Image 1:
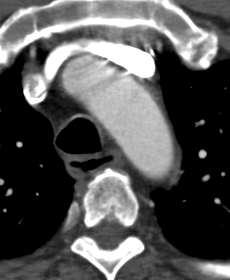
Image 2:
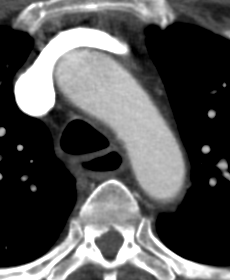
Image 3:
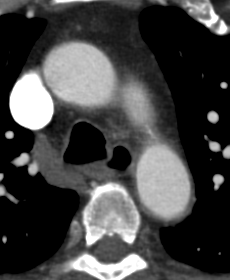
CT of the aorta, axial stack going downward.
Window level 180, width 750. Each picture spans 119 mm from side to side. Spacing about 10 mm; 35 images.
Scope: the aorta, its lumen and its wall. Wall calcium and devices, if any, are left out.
Images 1-3 pass through the ascending aorta, aortic arch and descending aorta.
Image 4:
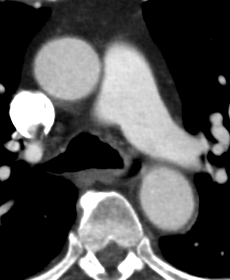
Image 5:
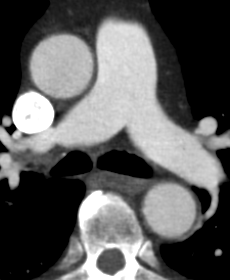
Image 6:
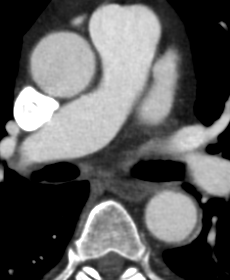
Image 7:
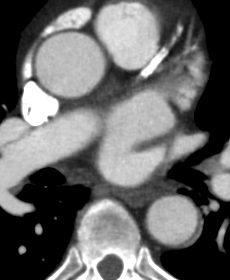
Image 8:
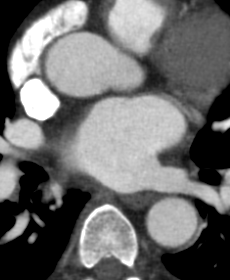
Images 4-8 pass through the ascending aorta and descending aorta.
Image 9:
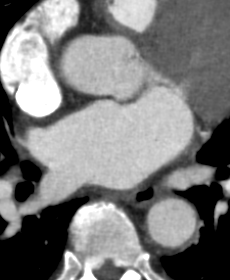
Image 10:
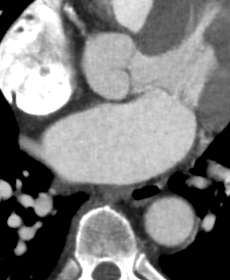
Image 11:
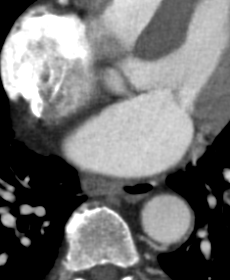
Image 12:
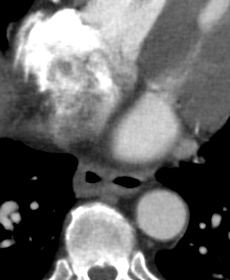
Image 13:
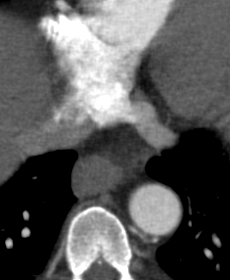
Images 9 to 13: proximal ascending aorta and descending aorta.
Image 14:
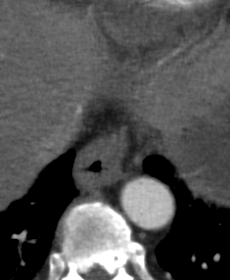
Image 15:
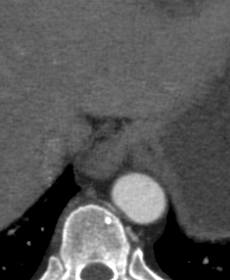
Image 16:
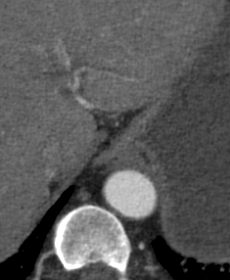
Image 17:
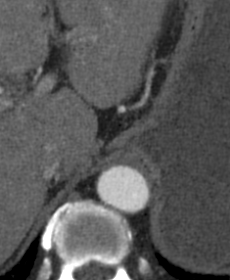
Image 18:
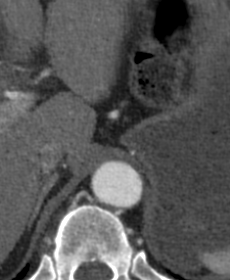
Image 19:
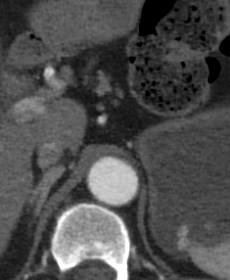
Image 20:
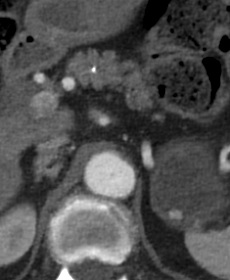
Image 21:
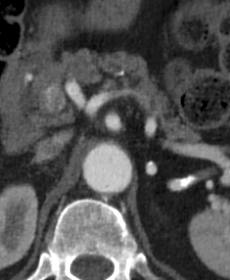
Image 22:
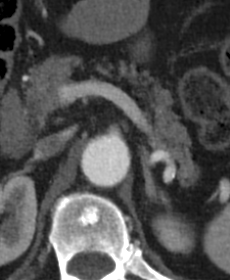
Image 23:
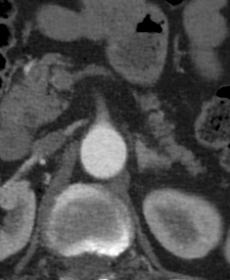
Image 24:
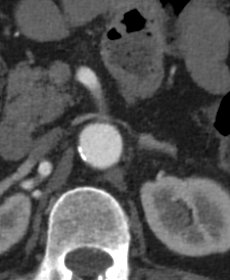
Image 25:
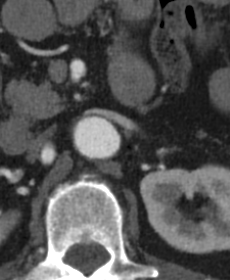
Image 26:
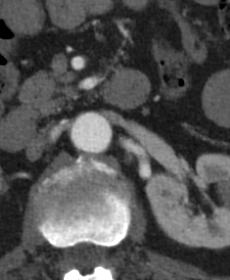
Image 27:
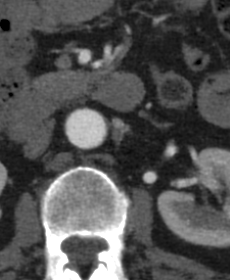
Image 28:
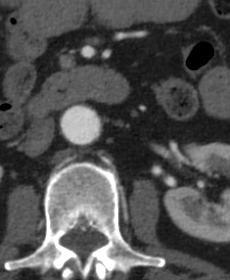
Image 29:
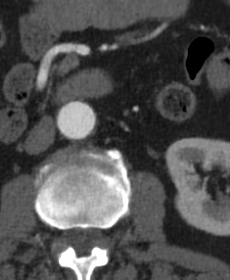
Images 27-29 pass through the abdominal aorta.
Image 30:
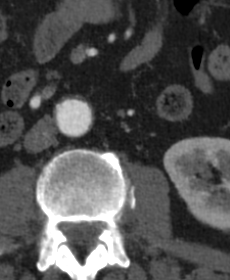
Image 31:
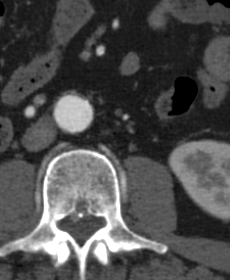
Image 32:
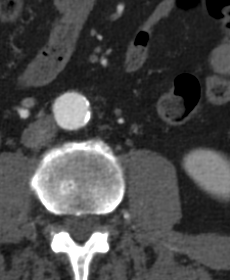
Images 30-32 pass through the abdominal aorta.
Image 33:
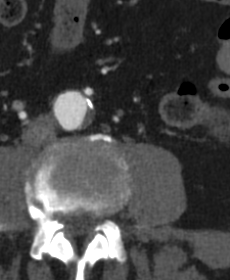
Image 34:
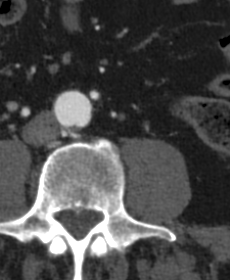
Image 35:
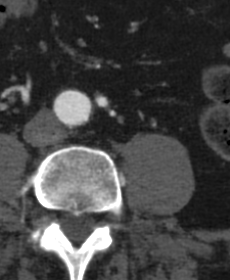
Images 33-35 pass through the abdominal aorta and aortic bifurcation.
Summary:
Arterial phase. The aortic blood measures about 370 HU. Aorta of a patient over 70, with age-related change at most.